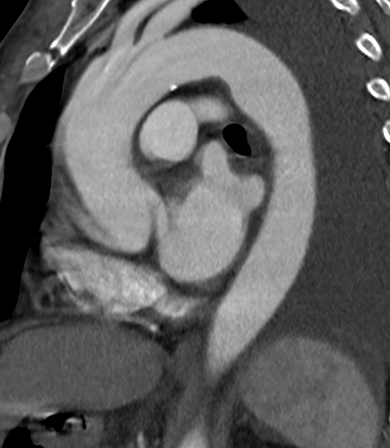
CT angiography, oblique sagittal view along the aortic arch.
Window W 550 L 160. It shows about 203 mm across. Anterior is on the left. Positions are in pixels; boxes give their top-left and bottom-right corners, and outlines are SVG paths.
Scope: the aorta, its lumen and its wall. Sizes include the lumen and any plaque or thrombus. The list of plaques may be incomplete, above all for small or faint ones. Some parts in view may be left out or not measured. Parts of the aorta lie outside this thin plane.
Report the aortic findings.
Aorta from the ascending part to the descending thoracic part x1=58 y1=26 x2=315 y2=374: mildly dilated in the descending part. Non-calcified wall material: (x=205, y=368); (x=224, y=371). Calcified plaque: (x=173, y=85).